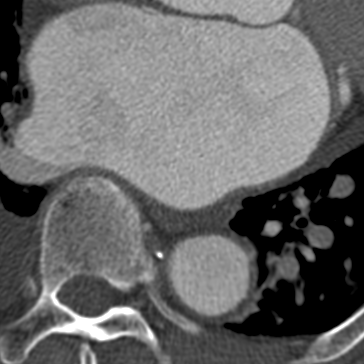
Axial CT angiography image of the chest.
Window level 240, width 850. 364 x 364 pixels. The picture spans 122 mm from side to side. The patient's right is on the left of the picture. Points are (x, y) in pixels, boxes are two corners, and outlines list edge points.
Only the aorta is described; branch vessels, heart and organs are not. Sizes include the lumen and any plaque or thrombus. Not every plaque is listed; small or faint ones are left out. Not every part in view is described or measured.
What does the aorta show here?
Descending thoracic aorta (169, 235)-(248, 314): no aneurysm, dissection or stenosis, diameter about 27 mm.